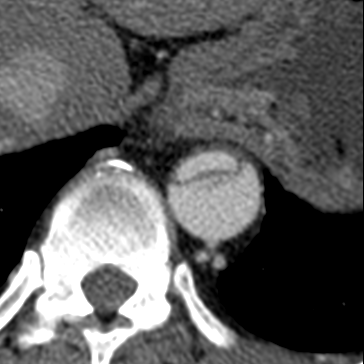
Axial CT angiography image of the chest.
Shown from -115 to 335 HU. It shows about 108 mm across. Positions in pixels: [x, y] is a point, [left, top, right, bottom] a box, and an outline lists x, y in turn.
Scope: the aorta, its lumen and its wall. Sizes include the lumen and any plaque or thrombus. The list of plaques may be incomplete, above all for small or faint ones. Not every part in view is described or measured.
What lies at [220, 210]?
False lumen of the descending aorta.
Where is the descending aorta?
[168, 152, 259, 239].
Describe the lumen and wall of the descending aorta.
True lumen: outline [203, 152, 224, 152, 235, 165, 229, 169, 207, 169, 181, 179, 177, 169], on the anterior side. False lumen: [220, 210], near 200 HU.
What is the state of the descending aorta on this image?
Dissection, with two lumens.
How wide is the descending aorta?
27 x 26 mm.